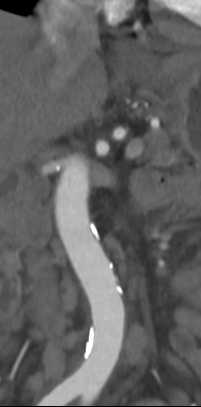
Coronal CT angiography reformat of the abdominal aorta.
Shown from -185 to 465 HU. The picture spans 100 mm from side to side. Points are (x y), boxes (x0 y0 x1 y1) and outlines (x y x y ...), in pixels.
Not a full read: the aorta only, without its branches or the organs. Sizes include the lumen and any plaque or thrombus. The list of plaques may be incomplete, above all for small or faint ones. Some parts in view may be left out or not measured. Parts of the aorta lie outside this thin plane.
Aorta:
Abdominal aorta outline (68 159 82 161 87 171 87 218 96 231 94 239 119 281 118 296 122 305 120 348 109 374 93 396 75 374 88 356 84 351 90 336 90 300 62 239 56 216 58 186): single lumen, without aneurysm or stenosis, greatest width here about 17 mm. Calcified plaque: (88 349); (93 229).
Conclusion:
No aneurysm, dissection or stenosis here. Atherosclerosis, with calcified plaque.